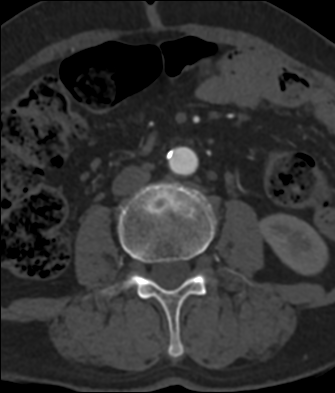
Transverse CT angiography image through the abdomen.
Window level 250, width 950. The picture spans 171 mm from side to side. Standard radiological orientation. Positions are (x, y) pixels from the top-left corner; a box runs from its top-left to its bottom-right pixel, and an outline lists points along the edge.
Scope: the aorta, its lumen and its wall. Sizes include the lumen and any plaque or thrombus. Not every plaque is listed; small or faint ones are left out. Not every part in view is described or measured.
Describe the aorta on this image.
Abdominal aorta (168, 147)-(197, 173): single lumen, without aneurysm or stenosis, measuring 16 by 14 mm. Calcified plaque: (170, 154), on the right anterior side.